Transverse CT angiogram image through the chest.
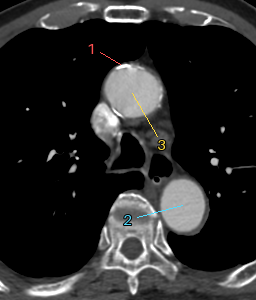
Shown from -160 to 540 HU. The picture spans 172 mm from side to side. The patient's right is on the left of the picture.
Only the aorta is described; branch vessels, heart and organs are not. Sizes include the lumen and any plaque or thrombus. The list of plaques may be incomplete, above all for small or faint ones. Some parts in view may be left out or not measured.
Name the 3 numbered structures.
1. Wall calcification in the ascending aorta.
2. Contrast-filled lumen of the descending thoracic aorta.
3. Contrast-filled lumen of the ascending aorta.
Borderline calibre of the ascending aorta. Mild dilatation of the descending thoracic aorta. Atherosclerosis, with calcified plaque and non-calcified plaque or thrombus.